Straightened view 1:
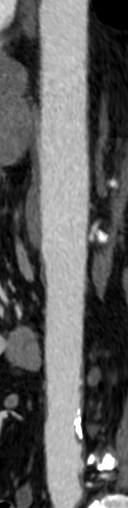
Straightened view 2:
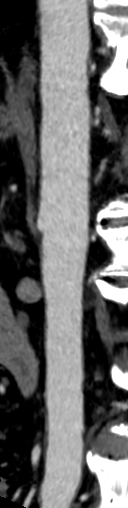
Straightened (curved planar) CT angiography reformats of the aorta in two planes at right angles.
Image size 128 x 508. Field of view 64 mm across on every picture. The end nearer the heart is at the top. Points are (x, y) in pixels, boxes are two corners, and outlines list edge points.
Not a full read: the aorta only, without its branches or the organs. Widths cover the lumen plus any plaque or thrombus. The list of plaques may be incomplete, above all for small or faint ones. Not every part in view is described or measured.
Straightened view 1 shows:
Aorta from the descending thoracic part to the abdominal part outline (42, 0) (86, 0) (87, 7) (84, 137) (88, 182) (79, 353) (79, 369) (84, 370) (80, 427) (86, 446) (81, 473) (85, 489) (72, 507) (54, 507) (51, 498) (43, 414) (48, 404) (48, 284) (40, 206): not aneurysmal, dissected or narrowed, up to about 24 mm wide on this picture. Non-calcified wall material: (81, 389); (82, 447). Calcified plaque: (78, 428).
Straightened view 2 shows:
Aorta from the descending thoracic part to the abdominal part outline (40, 0) (85, 0) (88, 30) (87, 226) (80, 298) (82, 481) (68, 507) (60, 506) (46, 482) (42, 457) (49, 327) (42, 266) (44, 236) (38, 228) (43, 187): single lumen, without aneurysm or stenosis, up to about 24 mm wide on this picture. Non-calcified wall material: (45, 443); (46, 417).
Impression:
No aneurysm, dissection or stenosis here. Atherosclerosis, with calcified plaque and non-calcified plaque or thrombus.